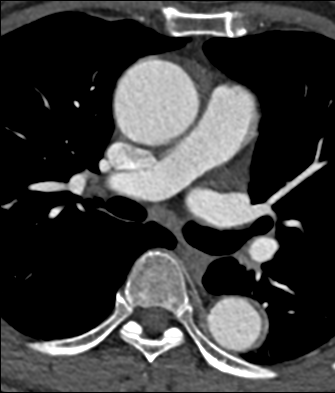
CT angiography of the chest, axial slice.
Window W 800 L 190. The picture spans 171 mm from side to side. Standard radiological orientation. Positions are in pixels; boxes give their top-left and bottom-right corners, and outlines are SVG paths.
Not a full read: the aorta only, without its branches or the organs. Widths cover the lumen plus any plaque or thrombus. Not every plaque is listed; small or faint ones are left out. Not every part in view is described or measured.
Aorta:
Ascending aorta outline M148 59L172 63L180 68L189 77L197 93V111L193 121L181 133L163 143L138 142L128 137L118 125L115 114V95L119 83L133 66Z: mildly dilated, measuring 44 by 42 mm.
Descending thoracic aorta outline M224 299H243L260 317V330L257 337L244 349H230L223 346L210 331L208 315L211 309Z: no aneurysm, dissection or stenosis, 28 x 25 mm. Lumen: near 390 HU.
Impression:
Mild dilatation of the ascending aorta.